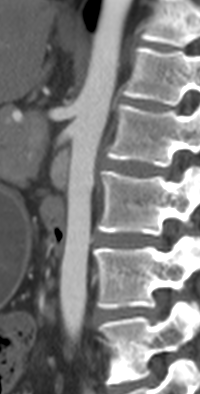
Sagittal CT angiography reformat of the abdominal aorta.
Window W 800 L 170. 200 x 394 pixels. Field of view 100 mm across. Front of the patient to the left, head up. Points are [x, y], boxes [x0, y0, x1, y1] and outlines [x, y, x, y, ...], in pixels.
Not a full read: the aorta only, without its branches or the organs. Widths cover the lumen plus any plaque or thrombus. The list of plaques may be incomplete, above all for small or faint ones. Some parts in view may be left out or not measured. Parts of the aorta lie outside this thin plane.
Aorta:
Aorta from the descending thoracic part to the abdominal part outline [104, 0, 130, 0, 120, 22, 115, 75, 92, 165, 92, 183, 88, 195, 88, 243, 84, 262, 83, 312, 76, 332, 70, 332, 63, 313, 61, 280, 68, 233, 69, 178, 73, 149, 71, 129, 76, 118, 73, 105, 88, 78]: not aneurysmal, dissected or narrowed, greatest width here about 16 mm.
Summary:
No aneurysm, dissection or stenosis here.